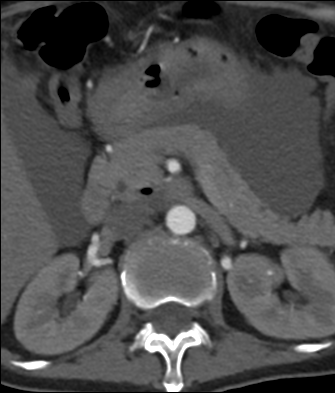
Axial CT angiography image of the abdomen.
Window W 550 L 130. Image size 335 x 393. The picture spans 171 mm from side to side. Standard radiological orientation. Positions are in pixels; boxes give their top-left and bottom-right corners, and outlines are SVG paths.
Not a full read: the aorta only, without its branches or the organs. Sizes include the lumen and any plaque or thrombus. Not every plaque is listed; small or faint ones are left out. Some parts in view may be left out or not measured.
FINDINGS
Abdominal aorta outline M178 206H184L194 216L193 228L188 232L175 233L166 223L168 212Z: unremarkable, diameter about 14 mm.
Summary:
Normal aorta here.